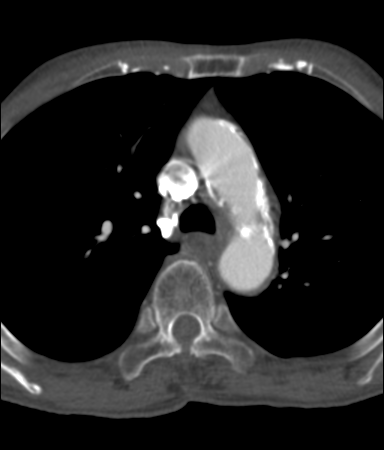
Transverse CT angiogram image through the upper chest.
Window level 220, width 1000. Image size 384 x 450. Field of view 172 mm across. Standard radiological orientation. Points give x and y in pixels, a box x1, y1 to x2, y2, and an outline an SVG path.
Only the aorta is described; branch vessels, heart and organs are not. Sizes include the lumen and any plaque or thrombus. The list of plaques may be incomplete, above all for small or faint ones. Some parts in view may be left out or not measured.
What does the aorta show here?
Aortic arch outline M201 119L224 120L230 123L248 141L257 162V173L263 179V192L269 213L267 225L272 239V264L269 273L255 287L235 288L221 274L222 255L234 237V219L219 191L206 184L191 148L189 132L192 125Z: not aneurysmal, dissected or narrowed, cut lengthwise, about 24 mm wide. Contrast-filled lumen: outline M201 119L218 120L245 147L252 194L241 200L249 201L257 218L246 212L247 218L234 221L233 215L241 214L237 200H224L216 188L220 181L210 179L216 167L230 159V149L222 161L213 154L198 166L189 132Z; outline M255 234L264 239V246L272 253L269 273L255 287L235 288L221 274L222 255L234 237L248 240Z. Wall calcification: (x=232, y=129); (x=245, y=232).